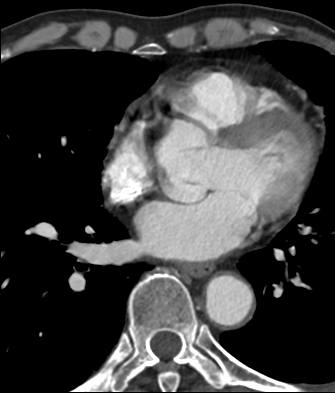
Axial CT angiography image of the chest.
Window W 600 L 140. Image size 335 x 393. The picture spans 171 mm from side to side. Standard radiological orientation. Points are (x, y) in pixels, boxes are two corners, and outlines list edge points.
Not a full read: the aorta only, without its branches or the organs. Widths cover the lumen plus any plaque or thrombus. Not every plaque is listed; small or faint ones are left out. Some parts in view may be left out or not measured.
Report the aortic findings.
Descending aorta: outline (222, 272) (237, 272) (251, 285) (253, 290) (252, 312) (245, 321) (236, 326) (215, 324) (203, 309) (203, 294) (207, 284)
- finding: single lumen, without aneurysm or stenosis
- size: 29 x 27 mm
- contrast-filled lumen: near 290 HU